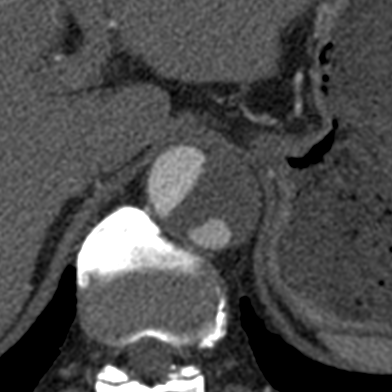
Axial CT angiogram image of the aorta.
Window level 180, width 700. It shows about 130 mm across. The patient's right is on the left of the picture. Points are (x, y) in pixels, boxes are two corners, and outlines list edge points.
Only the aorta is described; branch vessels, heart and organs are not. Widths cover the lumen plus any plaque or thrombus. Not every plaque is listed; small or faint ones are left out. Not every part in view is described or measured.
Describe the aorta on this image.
Aorta (147, 147)-(259, 247): dissected, with a true and a false lumen, 39 x 32 mm. True lumen: (173, 175), on the right anterior side, about 260 HU. False lumen: outline (211, 220) (222, 222) (229, 238) (223, 244) (196, 243) (191, 238) (192, 232), on the posterior side, about 210 HU. Non-calcified wall material: outline (202, 147) (229, 151) (249, 167) (257, 182) (259, 216) (251, 230) (236, 241) (230, 240) (228, 228) (219, 219) (210, 219) (194, 229) (188, 239) (170, 231) (163, 222) (205, 170) (206, 156), along the left wall, near 30 HU.